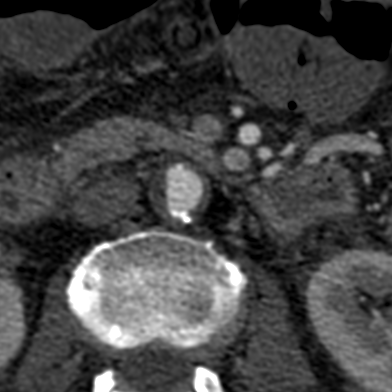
CT angiogram of the abdomen, axial slice.
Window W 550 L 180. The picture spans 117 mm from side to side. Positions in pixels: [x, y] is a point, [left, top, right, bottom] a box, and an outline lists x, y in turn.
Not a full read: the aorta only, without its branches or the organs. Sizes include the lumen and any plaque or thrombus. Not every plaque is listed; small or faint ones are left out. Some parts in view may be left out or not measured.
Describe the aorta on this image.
[{"segment": "abdominal aorta", "location": "[151, 163, 204, 222]", "finding": "single lumen, without aneurysm or stenosis", "size": "measuring 17 by 15 mm", "contrast-filled lumen": "[184, 188]", "non-calcified plaque or thrombus": "outline [159, 174, 163, 176, 166, 200, 161, 209, 155, 206, 151, 195, 153, 180], along the right wall, near 20 HU", "calcified plaque": "[186, 219], along the posterior wall"}]